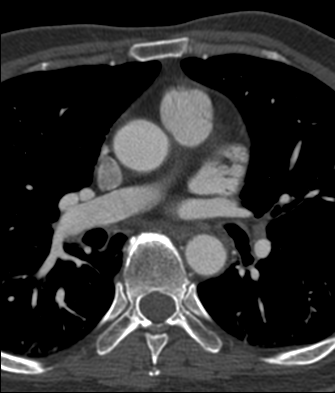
Transverse CT angiography image through the chest.
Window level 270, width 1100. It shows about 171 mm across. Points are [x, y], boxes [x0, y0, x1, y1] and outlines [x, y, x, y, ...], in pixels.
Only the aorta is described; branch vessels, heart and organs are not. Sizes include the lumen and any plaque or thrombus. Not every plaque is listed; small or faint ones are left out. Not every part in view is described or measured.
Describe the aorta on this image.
Descending thoracic aorta: [186, 236, 224, 273]
- finding: single lumen, without aneurysm or stenosis
- size: diameter about 20 mm